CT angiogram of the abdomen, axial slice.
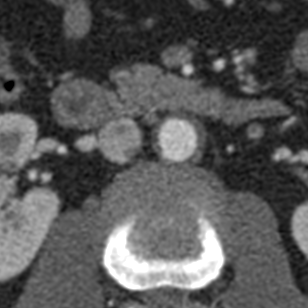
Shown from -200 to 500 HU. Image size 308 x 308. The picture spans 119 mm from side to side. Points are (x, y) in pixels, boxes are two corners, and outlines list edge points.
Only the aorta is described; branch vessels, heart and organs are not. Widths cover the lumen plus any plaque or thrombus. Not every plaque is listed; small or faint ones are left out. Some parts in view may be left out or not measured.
Findings:
Abdominal aorta outline (170, 115) (188, 115) (204, 129) (204, 146) (191, 159) (171, 161) (153, 147) (153, 129) (160, 120): wall thickening from plaque or thrombus, without a tight stenosis, 21 x 18 mm. Patent lumen: outline (169, 118) (182, 118) (197, 134) (197, 145) (182, 161) (163, 157) (158, 143) (160, 127), 70% of the cross-section, near 300 HU. Non-calcified wall material: (201, 137), along the left wall.
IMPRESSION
Wall thickening (plaque or thrombus) of the abdominal aorta.